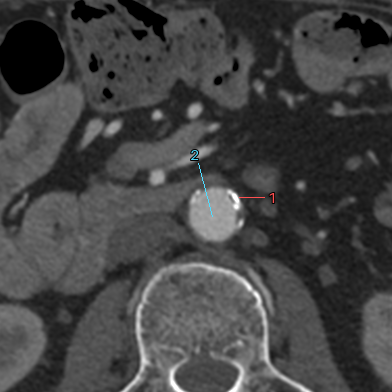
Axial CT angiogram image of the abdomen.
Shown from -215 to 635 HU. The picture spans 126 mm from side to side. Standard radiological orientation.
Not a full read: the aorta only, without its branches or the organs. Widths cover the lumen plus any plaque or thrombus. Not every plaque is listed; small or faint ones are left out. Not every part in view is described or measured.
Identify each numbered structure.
1. Wall calcification in the abdominal aorta.
2. Patent lumen of the abdominal aorta.
No aneurysm, dissection or stenosis here. Atherosclerosis, with aortic wall calcification.